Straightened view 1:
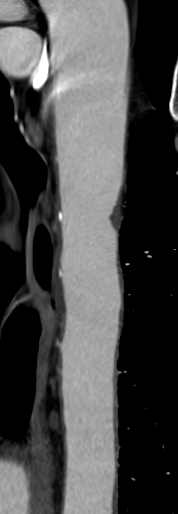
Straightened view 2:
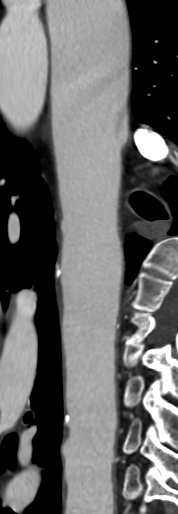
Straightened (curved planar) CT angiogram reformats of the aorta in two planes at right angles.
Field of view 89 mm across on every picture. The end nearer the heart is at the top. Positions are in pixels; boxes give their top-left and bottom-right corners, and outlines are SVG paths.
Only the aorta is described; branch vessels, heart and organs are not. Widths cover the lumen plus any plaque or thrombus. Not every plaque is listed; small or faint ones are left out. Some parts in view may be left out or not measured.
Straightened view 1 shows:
Aorta from the ascending part to the descending thoracic part x1=38 y1=0 x2=128 y2=513: borderline calibre in the ascending part; not dissected or narrowed, greatest width here about 38 mm. Non-calcified wall material: outline M60 288L63 290L65 305L64 319L61 317L60 303L56 299Z; outline M117 202L121 204L118 210L120 216L118 224L114 227L109 217Z; (x=115, y=505). Wall calcification: (x=60, y=216).
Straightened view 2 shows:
Aorta from the ascending part to the descending thoracic part x1=44 y1=0 x2=129 y2=513: mild dilatation in the ascending part, up to about 40 mm wide on this picture. Non-calcified wall material: (x=59, y=288); (x=65, y=432). Wall calcification: (x=67, y=418).
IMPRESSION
Borderline calibre of the ascending aorta. Mild dilatation of the ascending aorta. Atherosclerosis, with calcified and non-calcified wall material.